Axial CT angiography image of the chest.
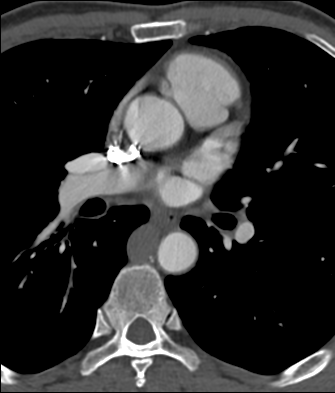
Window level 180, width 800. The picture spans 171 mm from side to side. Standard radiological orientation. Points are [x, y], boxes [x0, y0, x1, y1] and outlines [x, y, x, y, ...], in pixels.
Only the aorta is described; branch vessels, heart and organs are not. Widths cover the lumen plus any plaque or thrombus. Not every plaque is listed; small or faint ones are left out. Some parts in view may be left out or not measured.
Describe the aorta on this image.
Proximal ascending aorta [126, 98, 181, 148]: no aneurysm, dissection or stenosis, 29 x 26 mm.
Descending aorta [159, 233, 194, 270]: normal, diameter about 19 mm.